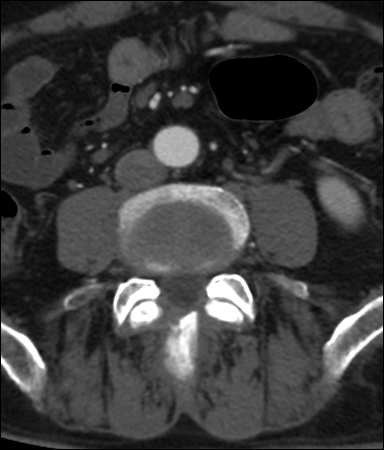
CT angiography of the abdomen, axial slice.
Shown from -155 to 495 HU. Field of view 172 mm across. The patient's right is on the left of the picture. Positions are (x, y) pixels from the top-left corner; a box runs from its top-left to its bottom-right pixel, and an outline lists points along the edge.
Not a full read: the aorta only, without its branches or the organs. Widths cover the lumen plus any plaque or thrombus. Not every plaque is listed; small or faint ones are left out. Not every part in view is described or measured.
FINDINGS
Abdominal aorta outline (169, 128) (185, 129) (195, 138) (197, 150) (185, 164) (167, 164) (156, 155) (155, 139): single lumen, without aneurysm or stenosis, measuring 19 by 17 mm.
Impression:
No aneurysm, dissection or stenosis here.